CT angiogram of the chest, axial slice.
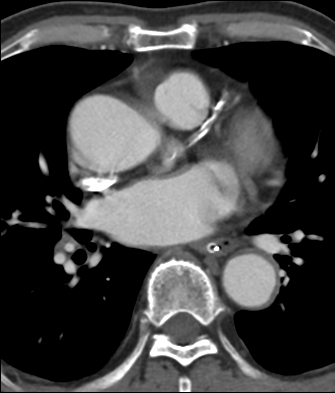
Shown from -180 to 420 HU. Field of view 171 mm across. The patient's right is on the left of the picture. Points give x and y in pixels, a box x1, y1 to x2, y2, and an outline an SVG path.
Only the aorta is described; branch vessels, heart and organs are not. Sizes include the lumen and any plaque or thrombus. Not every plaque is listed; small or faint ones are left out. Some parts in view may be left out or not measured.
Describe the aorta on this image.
Proximal ascending aorta: x1=71 y1=96 x2=150 y2=177
- finding: wider than usual
- size: about 40 mm across
Descending thoracic aorta: x1=221 y1=249 x2=279 y2=307
- finding: no aneurysm, dissection or stenosis
- size: diameter about 30 mm
- lumen: outline M250 254L267 262L274 273V285L268 298L260 304L251 306L238 302L227 291L224 284V271L229 261Z, near 250 HU
- non-calcified wall material: (x=264, y=256), along the left anterior wall